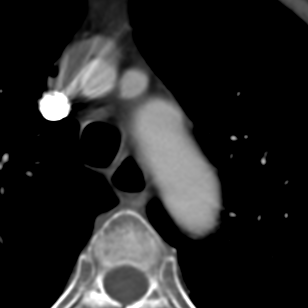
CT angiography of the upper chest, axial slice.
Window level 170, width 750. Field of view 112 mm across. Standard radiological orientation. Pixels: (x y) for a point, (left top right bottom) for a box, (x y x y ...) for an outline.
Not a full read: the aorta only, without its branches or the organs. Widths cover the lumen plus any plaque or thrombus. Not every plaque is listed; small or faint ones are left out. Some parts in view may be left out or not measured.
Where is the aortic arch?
Outline (151 101 162 101 179 114 179 126 187 143 212 177 216 205 212 208 212 218 203 227 190 227 165 204 164 192 145 157 136 131 136 118).
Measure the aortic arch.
Cut lengthwise, about 18 mm wide.
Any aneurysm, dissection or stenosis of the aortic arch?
Single lumen, without aneurysm or stenosis.
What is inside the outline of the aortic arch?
Lumen: about 280 HU.